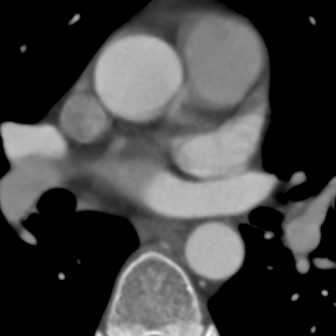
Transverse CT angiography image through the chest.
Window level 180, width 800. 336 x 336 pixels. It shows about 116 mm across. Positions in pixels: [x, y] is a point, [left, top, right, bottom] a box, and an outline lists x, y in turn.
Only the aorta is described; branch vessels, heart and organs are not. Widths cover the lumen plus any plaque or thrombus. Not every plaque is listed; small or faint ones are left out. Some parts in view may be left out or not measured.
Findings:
Proximal ascending aorta [94, 35, 184, 119]: single lumen, without aneurysm or stenosis, 31 x 29 mm.
Descending thoracic aorta [185, 222, 242, 277]: unremarkable, 20 x 19 mm.
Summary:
No aneurysm, dissection or stenosis here.